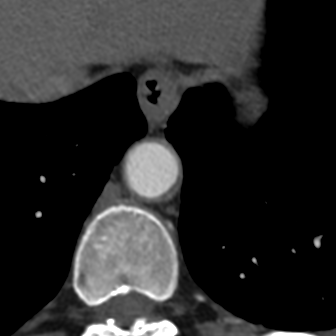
Transverse CT angiogram image through the aorta.
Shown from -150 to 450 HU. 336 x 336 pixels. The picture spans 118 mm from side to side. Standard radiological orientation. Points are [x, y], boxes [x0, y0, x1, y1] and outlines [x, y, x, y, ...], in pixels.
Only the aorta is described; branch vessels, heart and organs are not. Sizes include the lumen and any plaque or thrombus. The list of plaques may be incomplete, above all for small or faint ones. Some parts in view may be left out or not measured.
FINDINGS
Aorta [128, 145, 175, 195]: no aneurysm, dissection or stenosis, about 18 mm across. Patent lumen: about 290 HU.
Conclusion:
No aneurysm, dissection or stenosis here.